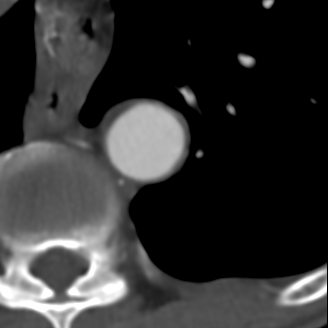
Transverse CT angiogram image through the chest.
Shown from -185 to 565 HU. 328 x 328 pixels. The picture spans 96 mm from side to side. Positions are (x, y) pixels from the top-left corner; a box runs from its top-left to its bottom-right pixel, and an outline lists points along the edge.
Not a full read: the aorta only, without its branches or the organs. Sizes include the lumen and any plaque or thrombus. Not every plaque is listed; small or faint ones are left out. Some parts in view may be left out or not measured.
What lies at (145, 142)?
Contrast-filled lumen of the descending thoracic aorta.
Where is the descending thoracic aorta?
(101, 99)-(185, 183).
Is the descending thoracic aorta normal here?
Not aneurysmal, dissected or narrowed.
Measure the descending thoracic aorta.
Diameter about 25 mm.
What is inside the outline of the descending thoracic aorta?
Contrast-filled lumen: outline (138, 103) (152, 103) (172, 112) (183, 130) (183, 149) (173, 166) (161, 176) (146, 180) (119, 171) (108, 153) (110, 129). Non-calcified wall material: outline (132, 100) (135, 105) (109, 129) (107, 151) (103, 152) (101, 131) (105, 120) (115, 108), along the right anterior wall, about 30 HU.